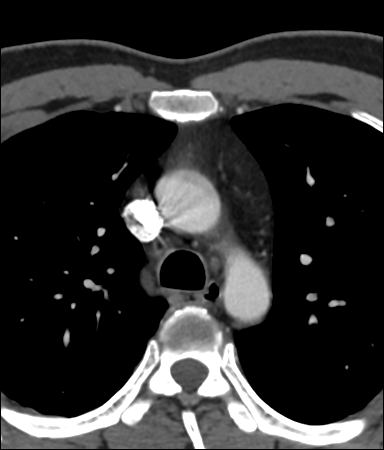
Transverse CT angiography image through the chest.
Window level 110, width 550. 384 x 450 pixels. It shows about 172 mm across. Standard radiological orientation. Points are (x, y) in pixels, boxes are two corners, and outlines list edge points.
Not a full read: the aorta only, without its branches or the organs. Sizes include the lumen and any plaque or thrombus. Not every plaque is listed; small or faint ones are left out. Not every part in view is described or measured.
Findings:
Ascending aorta (158, 176)-(218, 230): not aneurysmal, dissected or narrowed, short axis about 22 mm (oblique cut). Contrast-filled lumen: near 230 HU.
Descending thoracic aorta (225, 257)-(267, 318): unremarkable, about 19 mm wide, cut at a slant.
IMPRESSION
No aneurysm, dissection or stenosis here.